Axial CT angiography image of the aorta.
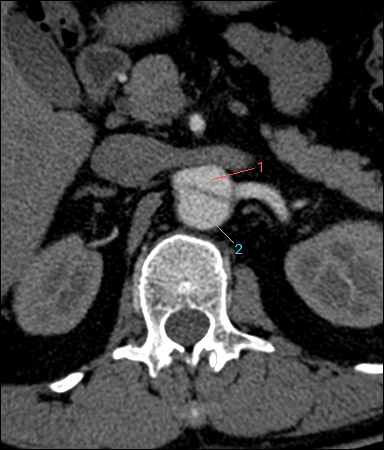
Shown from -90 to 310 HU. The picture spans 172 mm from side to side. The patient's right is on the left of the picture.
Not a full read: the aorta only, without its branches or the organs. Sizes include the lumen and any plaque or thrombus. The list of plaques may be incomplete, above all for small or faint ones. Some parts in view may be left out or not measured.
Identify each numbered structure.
1. True lumen of the aorta.
2. False lumen of the aorta.
Dissection of the aorta.